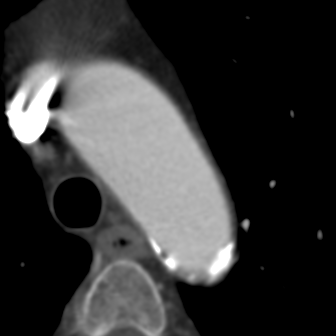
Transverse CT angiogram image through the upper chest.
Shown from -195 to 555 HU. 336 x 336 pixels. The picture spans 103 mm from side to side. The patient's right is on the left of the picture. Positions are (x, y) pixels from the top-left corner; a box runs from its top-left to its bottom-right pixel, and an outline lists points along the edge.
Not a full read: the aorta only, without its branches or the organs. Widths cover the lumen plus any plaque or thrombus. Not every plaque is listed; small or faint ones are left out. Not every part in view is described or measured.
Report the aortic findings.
Aortic arch: outline (91, 65) (117, 65) (139, 74) (152, 85) (179, 114) (211, 168) (233, 233) (231, 264) (215, 282) (187, 280) (160, 260) (140, 224) (60, 123) (60, 113) (77, 97) (73, 76)
- finding: not aneurysmal, dissected or narrowed
- size: seen along its length, about 31 mm in width
- wall calcification: (169, 262); (225, 255)